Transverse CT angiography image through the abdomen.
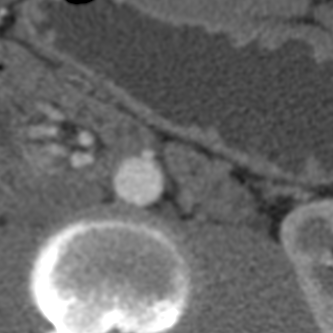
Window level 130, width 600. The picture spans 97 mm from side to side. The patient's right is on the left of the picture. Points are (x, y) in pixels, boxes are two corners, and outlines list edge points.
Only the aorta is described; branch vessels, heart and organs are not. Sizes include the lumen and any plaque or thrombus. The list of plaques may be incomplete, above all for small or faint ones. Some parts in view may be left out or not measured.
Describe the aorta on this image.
Abdominal aorta: (115, 158)-(162, 205)
- finding: normal
- size: 15 x 14 mm
- lumen: near 240 HU